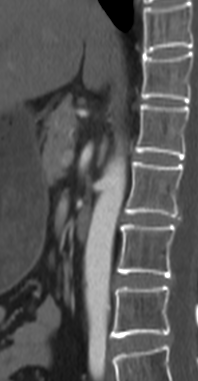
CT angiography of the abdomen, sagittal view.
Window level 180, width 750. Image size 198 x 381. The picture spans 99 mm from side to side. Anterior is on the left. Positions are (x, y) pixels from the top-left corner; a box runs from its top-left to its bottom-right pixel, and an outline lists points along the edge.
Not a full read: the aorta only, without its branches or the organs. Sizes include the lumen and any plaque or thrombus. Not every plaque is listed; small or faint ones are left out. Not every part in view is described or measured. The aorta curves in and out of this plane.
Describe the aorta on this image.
Abdominal aorta: outline (117, 160) (122, 160) (124, 166) (124, 183) (110, 240) (105, 336) (90, 336) (86, 278) (87, 243) (93, 214) (102, 194) (99, 183) (111, 163)
- finding: single lumen, without aneurysm or stenosis
- size: greatest width here about 12 mm